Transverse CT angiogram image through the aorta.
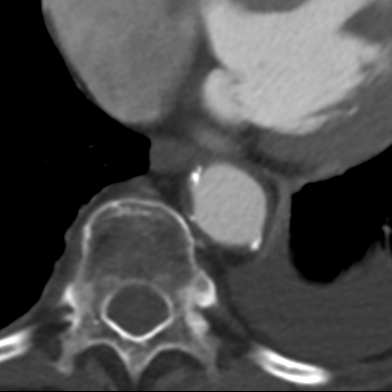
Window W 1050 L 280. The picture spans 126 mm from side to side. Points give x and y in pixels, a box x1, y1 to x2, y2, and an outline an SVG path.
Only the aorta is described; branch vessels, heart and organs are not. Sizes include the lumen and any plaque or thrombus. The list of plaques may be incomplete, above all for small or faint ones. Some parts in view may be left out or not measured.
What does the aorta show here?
[{"segment": "aorta", "location": "outline M203 161H232L247 166L268 183L272 191V222L264 243L257 250L226 248L199 233L190 222L186 214V187L188 178Z", "finding": "no aneurysm, dissection or stenosis", "size": "diameter about 29 mm", "contrast-filled lumen": "outline M212 164H230L243 170L264 193L266 214L262 230L246 244L215 241L198 226L200 218L194 213L192 194L202 187Z, near 420 HU", "calcified plaque": "(x=195, y=176), on the right anterior side; (x=255, y=244), along the left posterior wall"}]